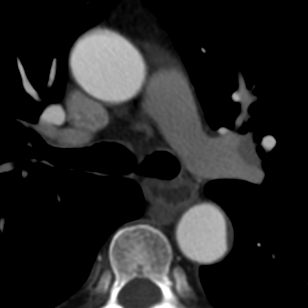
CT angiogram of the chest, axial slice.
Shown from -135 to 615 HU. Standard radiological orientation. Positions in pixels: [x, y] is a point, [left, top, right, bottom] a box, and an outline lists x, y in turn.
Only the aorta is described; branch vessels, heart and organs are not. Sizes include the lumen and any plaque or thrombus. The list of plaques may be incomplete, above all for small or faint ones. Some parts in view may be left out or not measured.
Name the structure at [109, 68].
Lumen of the ascending aorta.
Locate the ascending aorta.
[70, 30, 143, 101].
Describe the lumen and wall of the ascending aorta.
Lumen: near 400 HU.
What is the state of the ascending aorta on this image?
Not aneurysmal, dissected or narrowed.
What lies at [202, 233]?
Lumen of the descending aorta.
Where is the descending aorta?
[176, 204, 232, 262].
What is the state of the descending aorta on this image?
Single lumen, without aneurysm or stenosis.
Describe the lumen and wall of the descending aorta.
Lumen: near 370 HU. Non-calcified wall material: [228, 234], on the left side, about 50 HU.